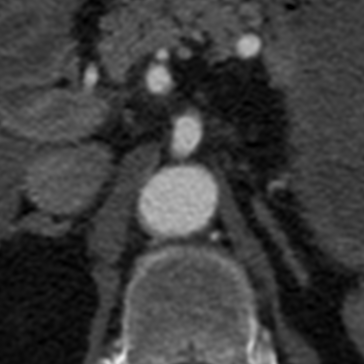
Axial CT angiogram image of the aorta.
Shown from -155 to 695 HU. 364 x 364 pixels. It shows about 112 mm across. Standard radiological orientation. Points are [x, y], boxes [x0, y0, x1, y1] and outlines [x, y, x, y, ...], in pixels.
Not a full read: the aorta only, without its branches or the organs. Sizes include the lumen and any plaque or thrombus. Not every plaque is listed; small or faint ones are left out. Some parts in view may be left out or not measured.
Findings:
Aorta [140, 168, 216, 233]: not aneurysmal, dissected or narrowed, measuring 24 by 20 mm. Lumen: about 400 HU.
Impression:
No aneurysm, dissection or stenosis here.